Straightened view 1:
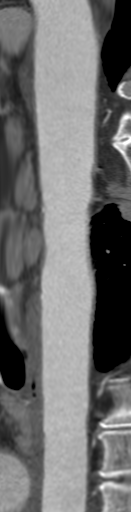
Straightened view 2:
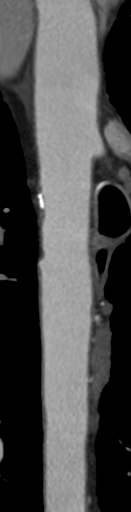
Straightened (curved planar) CT angiogram reformats of the aorta in two planes at right angles.
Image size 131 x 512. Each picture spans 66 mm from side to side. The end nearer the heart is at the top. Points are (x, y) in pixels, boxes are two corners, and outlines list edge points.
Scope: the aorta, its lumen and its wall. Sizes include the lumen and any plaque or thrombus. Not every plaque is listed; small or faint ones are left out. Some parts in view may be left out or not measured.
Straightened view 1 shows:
Aorta from the ascending part to the descending thoracic part outline (36, 0) (85, 0) (95, 44) (93, 160) (89, 173) (90, 197) (84, 210) (85, 262) (91, 295) (85, 381) (87, 401) (83, 422) (83, 511) (43, 511) (46, 400) (43, 392) (44, 308) (41, 298) (48, 247) (42, 210) (45, 201) (36, 100) (39, 28): no aneurysm, dissection or stenosis, greatest width here about 30 mm.
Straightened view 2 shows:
Aorta from the ascending part to the descending thoracic part outline (38, 0) (87, 0) (94, 24) (94, 119) (102, 150) (90, 157) (88, 175) (90, 320) (82, 444) (84, 511) (48, 511) (47, 503) (41, 273) (46, 215) (37, 198) (42, 188) (36, 125): single lumen, without aneurysm or stenosis, greatest width here about 30 mm. Calcified plaque: (41, 202).
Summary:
No aneurysm, dissection or stenosis here. Atherosclerosis, with calcified plaque.